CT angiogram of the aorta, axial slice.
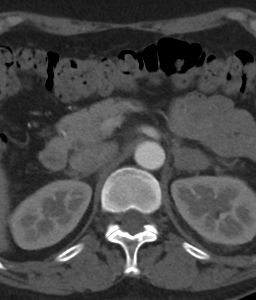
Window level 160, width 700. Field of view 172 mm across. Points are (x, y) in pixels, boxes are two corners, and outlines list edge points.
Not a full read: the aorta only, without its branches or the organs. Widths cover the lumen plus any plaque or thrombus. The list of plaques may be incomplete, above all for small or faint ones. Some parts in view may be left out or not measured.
Aorta:
Aorta (137, 143)-(163, 168): unremarkable, measuring 18 by 17 mm. Patent lumen: near 280 HU.
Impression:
Normal aorta here.